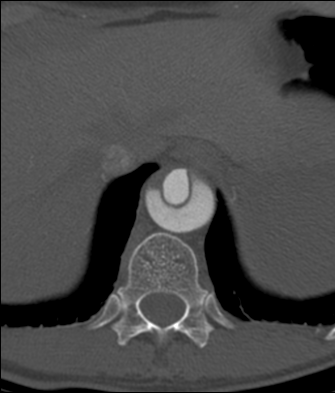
CT angiogram of the aorta, axial slice.
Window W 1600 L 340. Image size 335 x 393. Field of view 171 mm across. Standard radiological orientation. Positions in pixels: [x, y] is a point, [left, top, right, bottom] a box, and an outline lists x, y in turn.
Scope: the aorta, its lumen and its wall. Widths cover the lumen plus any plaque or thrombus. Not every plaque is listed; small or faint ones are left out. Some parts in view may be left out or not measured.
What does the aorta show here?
Aorta: [145, 169, 214, 232]
- finding: dissection, with two lumens
- size: about 33 mm across
- true lumen: [177, 196], on the anterior side, about 620 HU
- false lumen: [197, 208], near 560 HU